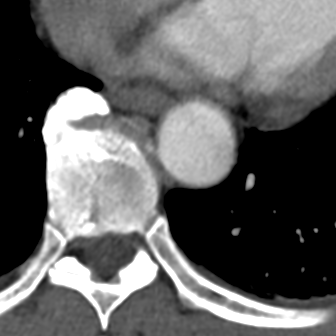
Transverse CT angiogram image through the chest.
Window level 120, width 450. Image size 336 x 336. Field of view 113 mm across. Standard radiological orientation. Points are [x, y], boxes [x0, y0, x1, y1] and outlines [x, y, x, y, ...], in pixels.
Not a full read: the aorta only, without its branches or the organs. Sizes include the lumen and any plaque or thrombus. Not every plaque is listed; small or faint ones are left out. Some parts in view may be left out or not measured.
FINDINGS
Descending thoracic aorta [157, 101, 232, 183]: single lumen, without aneurysm or stenosis, 29 x 26 mm. Contrast-filled lumen: about 230 HU.
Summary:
No aneurysm, dissection or stenosis here.